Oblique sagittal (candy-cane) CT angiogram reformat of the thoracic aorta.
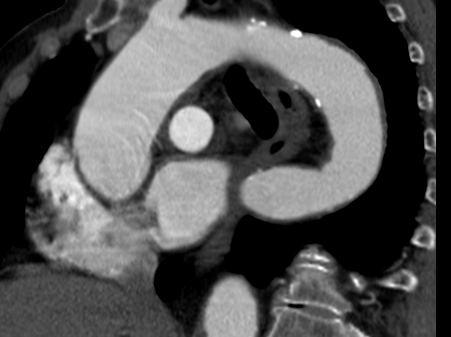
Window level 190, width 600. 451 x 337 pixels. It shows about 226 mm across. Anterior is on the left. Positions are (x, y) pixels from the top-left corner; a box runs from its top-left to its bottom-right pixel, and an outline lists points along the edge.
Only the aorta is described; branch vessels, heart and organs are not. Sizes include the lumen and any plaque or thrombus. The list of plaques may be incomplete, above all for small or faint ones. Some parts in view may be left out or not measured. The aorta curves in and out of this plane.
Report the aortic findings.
[{"segment": "aorta from the ascending part to the descending thoracic part", "location": "(74, 12)-(385, 218)", "finding": "mildly dilated in the arch and in the descending part", "size": "greatest width here about 38 mm", "non-calcified plaque or thrombus": "(237, 190); (329, 152); (333, 42)", "calcified plaque": "(297, 33); (318, 102)"},
{"segment": "aorta from the descending thoracic part to the diaphragm", "location": "outline (230, 279) (238, 280) (246, 287) (253, 299) (254, 308) (259, 309) (259, 313) (255, 315) (257, 331) (253, 336) (193, 336) (199, 323) (199, 316) (205, 313) (204, 309) (210, 303) (214, 290) (222, 282)", "finding": "single lumen, without dissection or stenosis; this cut does not show the true width", "size": "only partly in this plane", "non-calcified plaque or thrombus": "outline (200, 314) (205, 315) (204, 325) (207, 336) (193, 336)"}]